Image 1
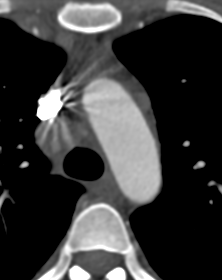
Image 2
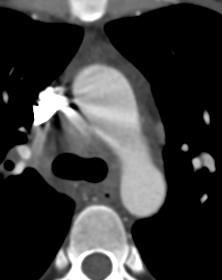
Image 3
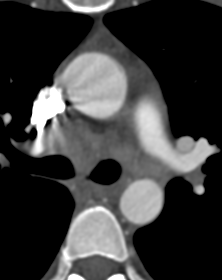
Consecutive axial CT angiogram images running from head to feet.
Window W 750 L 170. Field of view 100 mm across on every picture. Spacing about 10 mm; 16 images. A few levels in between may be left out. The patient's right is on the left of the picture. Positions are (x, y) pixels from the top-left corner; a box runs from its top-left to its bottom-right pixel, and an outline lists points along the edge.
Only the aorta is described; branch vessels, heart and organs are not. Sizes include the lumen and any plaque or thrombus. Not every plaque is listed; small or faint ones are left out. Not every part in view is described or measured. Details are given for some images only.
Image 1. Aortic arch outline (98, 78) (112, 80) (128, 93) (140, 110) (155, 141) (159, 184) (155, 195) (147, 201) (134, 201) (120, 189) (110, 162) (90, 123) (89, 113) (84, 108) (84, 89): unremarkable, cut lengthwise, about 22 mm wide.
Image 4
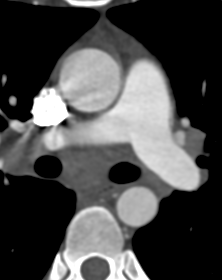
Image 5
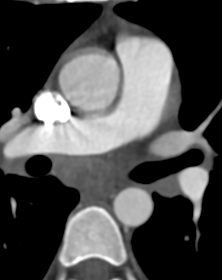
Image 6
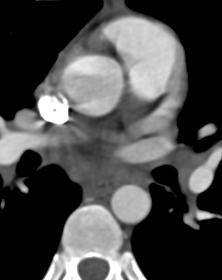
Image 4. Ascending aorta outline (85, 48) (95, 48) (108, 54) (119, 66) (121, 89) (115, 99) (100, 111) (75, 108) (62, 96) (59, 87) (63, 63) (72, 53): normal, diameter about 28 mm. Descending thoracic aorta outline (132, 187) (147, 188) (156, 197) (155, 212) (141, 225) (128, 225) (117, 214) (119, 197): normal, measuring 19 by 17 mm.
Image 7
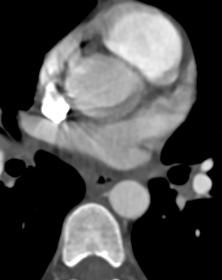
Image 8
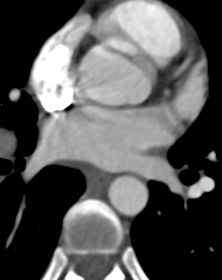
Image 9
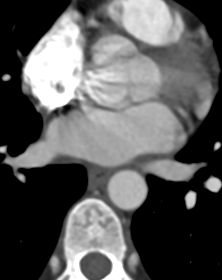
Image 8. Descending thoracic aorta outline (121, 176) (133, 176) (146, 189) (146, 201) (137, 213) (120, 213) (111, 202) (111, 184): normal, 18 x 17 mm.
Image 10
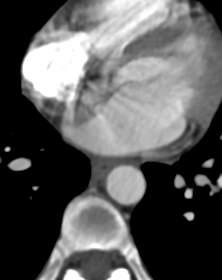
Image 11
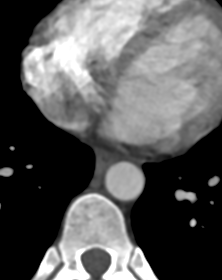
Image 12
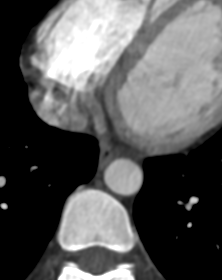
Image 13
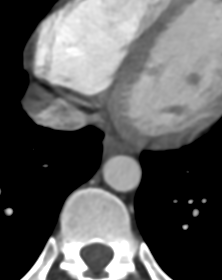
Image 12. Descending thoracic aorta outline (114, 160) (128, 160) (138, 167) (141, 180) (134, 192) (119, 193) (108, 186) (105, 171): normal, about 16 mm across.
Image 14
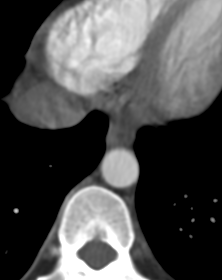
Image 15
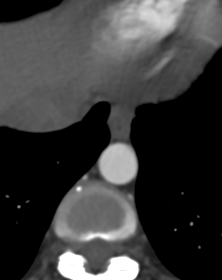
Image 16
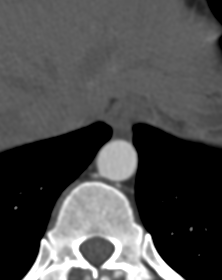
Image 16. Descending thoracic aorta outline (111, 141) (128, 142) (135, 153) (134, 171) (122, 180) (111, 180) (99, 172) (99, 153): unremarkable, diameter about 18 mm.
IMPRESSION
No aneurysm, dissection or stenosis on these images.